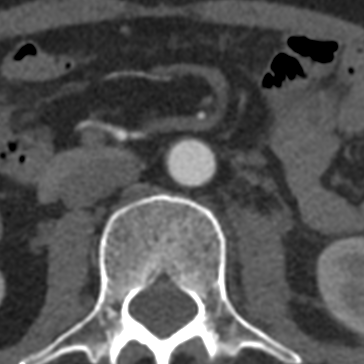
CT angiography of the abdomen, axial slice.
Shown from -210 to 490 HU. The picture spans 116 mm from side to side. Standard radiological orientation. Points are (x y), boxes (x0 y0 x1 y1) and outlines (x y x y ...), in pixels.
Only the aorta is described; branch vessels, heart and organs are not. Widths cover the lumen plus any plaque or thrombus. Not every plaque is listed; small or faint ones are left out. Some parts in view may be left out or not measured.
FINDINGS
Abdominal aorta (170 140 214 183): unremarkable, measuring 14 by 14 mm. Contrast-filled lumen: about 290 HU.
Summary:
Normal aorta here.